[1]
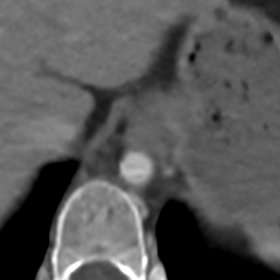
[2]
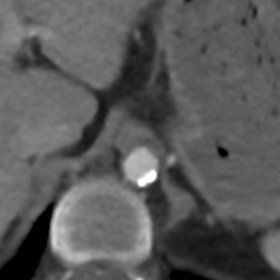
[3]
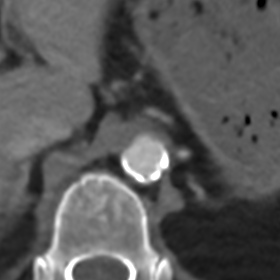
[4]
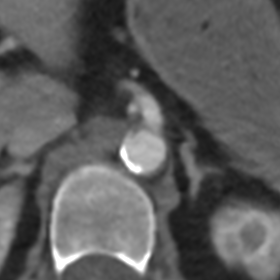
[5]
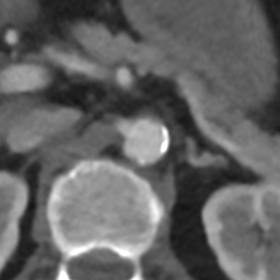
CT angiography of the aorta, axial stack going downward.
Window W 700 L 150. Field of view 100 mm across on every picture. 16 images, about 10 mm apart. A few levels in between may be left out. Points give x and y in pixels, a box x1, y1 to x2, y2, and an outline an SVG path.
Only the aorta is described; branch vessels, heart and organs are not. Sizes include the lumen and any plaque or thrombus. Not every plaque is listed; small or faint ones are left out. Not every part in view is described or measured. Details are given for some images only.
Image 4. Aorta x1=119 y1=132 x2=163 y2=174: no aneurysm, dissection or stenosis, diameter about 16 mm. Patent lumen: (x=146, y=149). Calcified plaque: (x=123, y=154), on the right side; (x=130, y=165), along the right posterior wall.
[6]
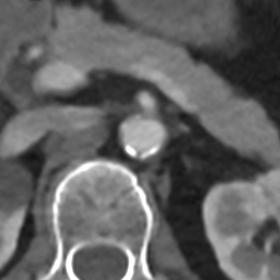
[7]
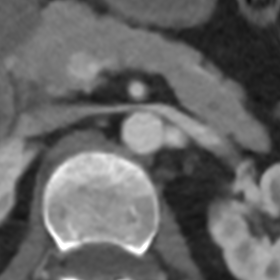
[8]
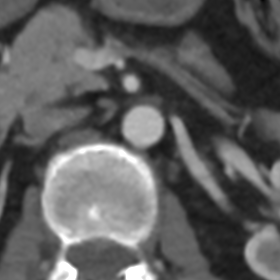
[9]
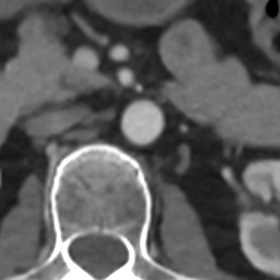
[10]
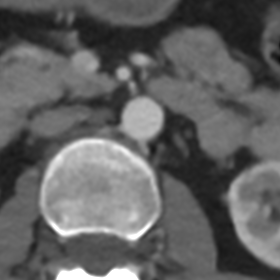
Image 8. Abdominal aorta x1=123 y1=107 x2=162 y2=146: no aneurysm, dissection or stenosis, measuring 14 by 14 mm.
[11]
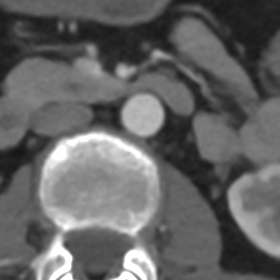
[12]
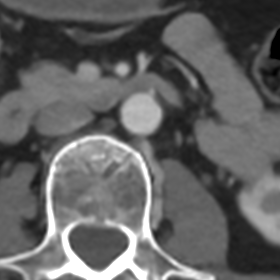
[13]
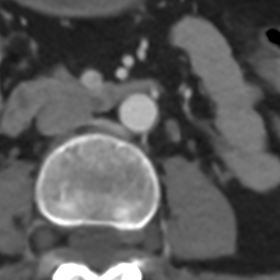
Image 11. Abdominal aorta x1=123 y1=94 x2=162 y2=134: single lumen, without aneurysm or stenosis, 15 x 14 mm.
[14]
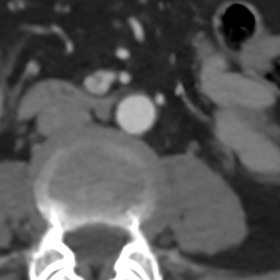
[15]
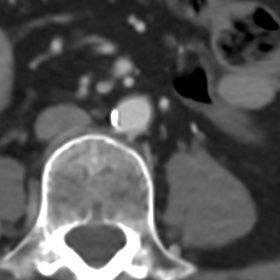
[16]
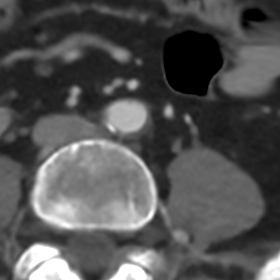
Image 14. Abdominal aorta x1=117 y1=96 x2=154 y2=132: single lumen, without aneurysm or stenosis, diameter about 13 mm.
Summary:
No aneurysm, dissection or stenosis on these images. Atherosclerosis, with calcified plaque.